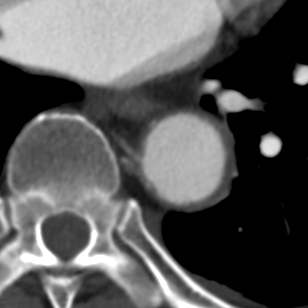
Axial CT angiogram image of the chest.
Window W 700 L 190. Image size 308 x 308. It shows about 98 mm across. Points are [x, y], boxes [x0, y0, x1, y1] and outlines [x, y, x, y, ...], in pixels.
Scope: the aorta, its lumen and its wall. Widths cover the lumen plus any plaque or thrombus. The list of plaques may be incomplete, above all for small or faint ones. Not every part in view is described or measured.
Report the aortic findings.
Descending aorta [138, 114, 231, 208]: no aneurysm, dissection or stenosis, diameter about 30 mm. Patent lumen: [184, 158]. Non-calcified wall material: outline [223, 141, 229, 144, 231, 170, 225, 186, 217, 191, 224, 165], on the left side, about 60 HU.